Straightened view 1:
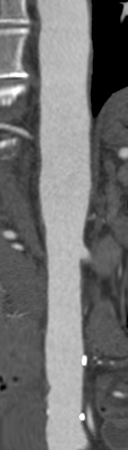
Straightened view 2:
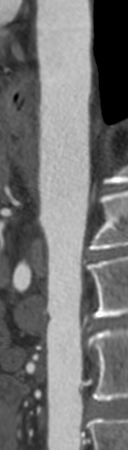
CT angiogram: the aorta straightened along its center line, two perpendicular views.
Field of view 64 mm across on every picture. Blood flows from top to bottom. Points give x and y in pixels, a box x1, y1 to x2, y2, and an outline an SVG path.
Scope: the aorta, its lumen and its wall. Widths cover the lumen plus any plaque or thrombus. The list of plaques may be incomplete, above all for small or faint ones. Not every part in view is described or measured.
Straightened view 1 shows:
Aorta from the descending thoracic part to the abdominal part: outline M40 0H84L87 13L89 186L80 235L86 252L78 261L84 357L79 412L85 415L79 426L85 444L76 449H50L48 441L50 262L41 223Z
- finding: not aneurysmal, dissected or narrowed
- size: up to about 24 mm wide on this picture
- calcified plaque: (x=82, y=417); (x=83, y=361)
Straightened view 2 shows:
Aorta from the descending thoracic part to the abdominal part: outline M39 0H86L89 19L87 191L78 261L80 290L77 304L79 385L83 388L78 396L84 407L79 412L77 429L86 434L84 449H51L49 444V363L43 353L48 349L51 317L50 249L41 220L43 99Z
- finding: single lumen, without aneurysm or stenosis
- size: greatest width here about 25 mm
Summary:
No aneurysm, dissection or stenosis here. Atherosclerosis, with aortic wall calcification.